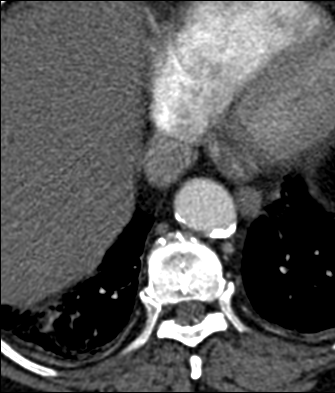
Transverse CT angiogram image through the chest.
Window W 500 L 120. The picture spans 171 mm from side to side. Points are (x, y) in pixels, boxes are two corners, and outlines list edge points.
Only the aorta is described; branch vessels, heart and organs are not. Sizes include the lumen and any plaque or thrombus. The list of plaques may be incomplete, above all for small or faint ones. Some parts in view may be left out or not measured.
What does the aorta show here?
Descending thoracic aorta: (174, 179)-(236, 237)
- finding: no aneurysm, dissection or stenosis
- size: short axis about 27 mm (oblique cut)
- patent lumen: near 230 HU
- wall calcification: (178, 217), along the right wall; (220, 233), along the left posterior wall